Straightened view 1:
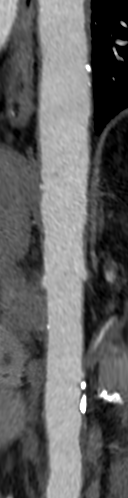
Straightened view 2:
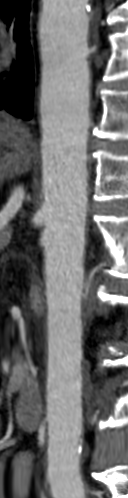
CT angiography: the aorta straightened along its center line, two perpendicular views.
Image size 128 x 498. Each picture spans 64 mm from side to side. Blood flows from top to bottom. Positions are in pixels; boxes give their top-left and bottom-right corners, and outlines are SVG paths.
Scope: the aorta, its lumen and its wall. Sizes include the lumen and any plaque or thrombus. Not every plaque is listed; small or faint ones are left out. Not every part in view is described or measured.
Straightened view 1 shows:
Aorta from the descending thoracic part to the abdominal part outline M40 0H88L89 7L92 85L79 288L85 388L76 497L47 495L52 468L38 123Z: no aneurysm, dissection or stenosis, up to about 25 mm wide on this picture. Non-calcified wall material: outline M41 44L45 52L42 74L39 73L38 67Z; outline M83 0H88L89 7V25L86 29L88 43L85 41L83 31Z; (x=88, y=56). Wall calcification: (x=48, y=326); (x=83, y=385); (x=83, y=406); (x=88, y=68).
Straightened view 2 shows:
Aorta from the descending thoracic part to the abdominal part outline M39 0H88L91 6L87 41L93 70L87 79L84 143L87 218L78 306L77 437L82 448L77 455L82 484L78 497L54 496L49 479L50 436L45 421L50 320L47 226L42 221L45 130L43 114L37 110Z: single lumen, without aneurysm or stenosis, greatest width here about 25 mm. Non-calcified wall material: (x=40, y=75); (x=89, y=65). Wall calcification: (x=80, y=449); (x=88, y=8).
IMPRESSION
No aneurysm, dissection or stenosis here. Atherosclerosis, with calcified plaque and non-calcified plaque or thrombus.